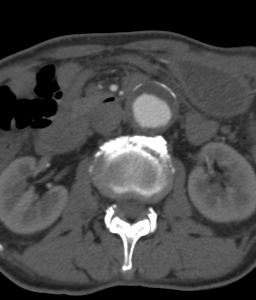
CT angiography of the abdomen, axial slice.
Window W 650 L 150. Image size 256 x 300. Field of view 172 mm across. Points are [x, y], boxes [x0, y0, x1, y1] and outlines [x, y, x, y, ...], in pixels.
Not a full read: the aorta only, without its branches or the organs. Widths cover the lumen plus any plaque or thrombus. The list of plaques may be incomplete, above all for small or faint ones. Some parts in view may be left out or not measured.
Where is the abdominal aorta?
Outline [145, 83, 159, 84, 166, 88, 177, 101, 178, 110, 174, 122, 166, 130, 159, 133, 150, 134, 138, 130, 130, 122, 127, 115, 126, 106, 130, 94, 137, 87].
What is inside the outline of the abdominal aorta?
Patent lumen: outline [144, 93, 156, 97, 167, 105, 170, 117, 164, 125, 143, 127, 136, 120, 133, 112, 133, 103], about 260 HU. Non-calcified wall material: [167, 99], about 40 HU.
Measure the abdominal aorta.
Measuring 35 by 34 mm.
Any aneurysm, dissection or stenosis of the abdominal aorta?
Aneurysmal.